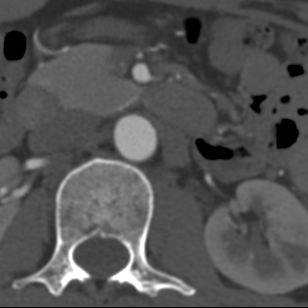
Axial CT angiogram image of the abdomen.
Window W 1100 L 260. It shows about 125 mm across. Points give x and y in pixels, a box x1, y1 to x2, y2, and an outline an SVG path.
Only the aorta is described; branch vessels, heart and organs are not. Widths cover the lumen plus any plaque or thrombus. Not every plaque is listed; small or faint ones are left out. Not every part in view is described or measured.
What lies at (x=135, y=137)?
Contrast-filled lumen of the abdominal aorta.
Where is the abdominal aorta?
Outline M127 115L142 116L156 132L154 150L141 160L127 158L115 145V125Z.
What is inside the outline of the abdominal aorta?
Contrast-filled lumen: near 420 HU.
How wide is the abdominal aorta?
Diameter about 18 mm.
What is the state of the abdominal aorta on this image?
Not aneurysmal, dissected or narrowed.